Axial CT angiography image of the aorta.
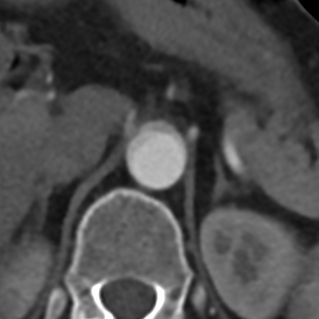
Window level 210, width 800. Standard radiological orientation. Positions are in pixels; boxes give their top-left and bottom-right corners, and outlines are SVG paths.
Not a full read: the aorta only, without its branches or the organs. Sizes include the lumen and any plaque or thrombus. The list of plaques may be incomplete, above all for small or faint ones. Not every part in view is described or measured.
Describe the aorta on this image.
Aorta x1=131 y1=133 x2=183 y2=187: not aneurysmal, dissected or narrowed. Patent lumen: about 370 HU.